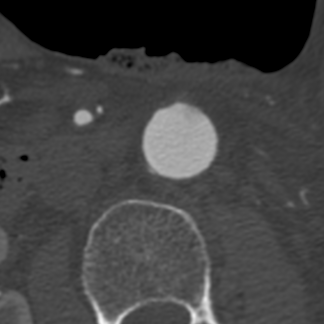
CT angiography of the abdomen, axial slice.
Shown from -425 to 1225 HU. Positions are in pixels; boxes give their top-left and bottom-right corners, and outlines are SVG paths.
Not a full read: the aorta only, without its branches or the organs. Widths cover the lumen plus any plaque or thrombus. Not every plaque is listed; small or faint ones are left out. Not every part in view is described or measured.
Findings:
Abdominal aorta outline M172 104L196 108L210 120L217 136L210 164L194 176L172 178L152 174L144 164V130L157 110Z: not aneurysmal, dissected or narrowed. Contrast-filled lumen: about 650 HU.
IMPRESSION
No aneurysm, dissection or stenosis here.